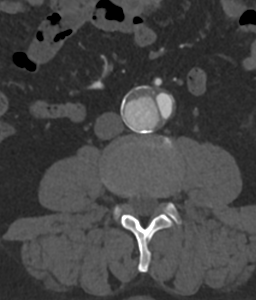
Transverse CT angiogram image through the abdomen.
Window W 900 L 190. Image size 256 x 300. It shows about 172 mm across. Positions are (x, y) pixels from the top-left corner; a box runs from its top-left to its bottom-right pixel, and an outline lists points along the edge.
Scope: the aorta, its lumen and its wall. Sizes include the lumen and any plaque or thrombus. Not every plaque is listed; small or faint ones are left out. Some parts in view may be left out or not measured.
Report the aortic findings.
Abdominal aorta: (121, 86)-(174, 133)
- finding: dissection
- size: measuring 36 by 30 mm
- true lumen: (164, 105), on the left side, about 380 HU
- false lumen: (139, 113), on the right posterior side, about 280 HU
- non-calcified wall material: (141, 93), on the anterior side; (161, 120), on the left posterior side